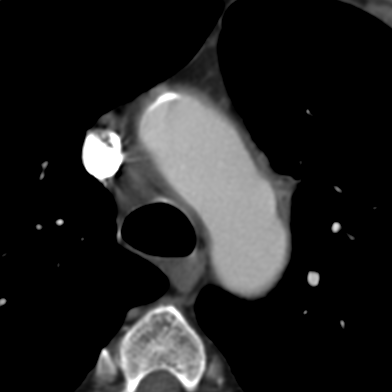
Axial CT angiography image of the upper chest.
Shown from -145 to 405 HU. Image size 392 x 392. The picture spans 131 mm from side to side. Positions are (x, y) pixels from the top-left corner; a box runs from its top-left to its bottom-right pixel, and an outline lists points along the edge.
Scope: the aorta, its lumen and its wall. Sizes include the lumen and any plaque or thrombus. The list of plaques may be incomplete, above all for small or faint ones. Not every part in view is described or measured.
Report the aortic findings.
Aortic arch: outline (163, 86) (185, 90) (236, 133) (270, 195) (272, 209) (284, 231) (284, 255) (274, 275) (251, 292) (231, 288) (223, 280) (213, 256) (213, 237) (203, 217) (166, 178) (140, 138) (144, 101) (153, 90)
- finding: single lumen, without aneurysm or stenosis
- size: cut lengthwise, about 27 mm wide
- wall calcification: (165, 97)